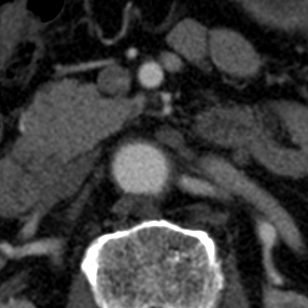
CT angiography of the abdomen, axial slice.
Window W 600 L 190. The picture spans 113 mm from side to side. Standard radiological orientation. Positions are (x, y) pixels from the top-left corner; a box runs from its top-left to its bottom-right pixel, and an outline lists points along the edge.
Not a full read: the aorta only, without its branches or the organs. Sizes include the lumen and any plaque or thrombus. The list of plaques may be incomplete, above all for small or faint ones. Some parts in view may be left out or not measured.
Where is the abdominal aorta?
Outline (128, 144) (152, 145) (164, 155) (169, 181) (158, 192) (126, 192) (115, 179) (113, 161).
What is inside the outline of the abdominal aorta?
Patent lumen: near 270 HU.
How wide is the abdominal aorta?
21 x 18 mm.
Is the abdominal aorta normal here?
No aneurysm, dissection or stenosis.